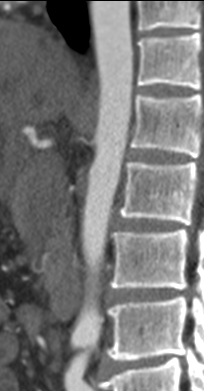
Sagittal CT angiogram reformat of the abdominal aorta.
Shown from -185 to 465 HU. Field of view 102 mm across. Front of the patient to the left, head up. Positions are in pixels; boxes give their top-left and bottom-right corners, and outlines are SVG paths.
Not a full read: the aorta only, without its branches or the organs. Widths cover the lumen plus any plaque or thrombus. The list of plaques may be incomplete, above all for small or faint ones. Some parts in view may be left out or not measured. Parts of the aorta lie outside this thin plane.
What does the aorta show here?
Aorta from the diaphragm to the abdominal part: outline M92 1H129L128 14L132 49L131 114L126 145L108 210L102 257L98 271L94 273L91 272L86 262L82 237L89 170L96 154L94 135L100 97Z
- finding: no aneurysm, dissection or stenosis
- size: up to about 18 mm wide on this picture
Abdominal aorta: x1=73 y1=309 x2=100 y2=346
- finding: not aneurysmal, dissected or narrowed
- size: cut off-center by this plane